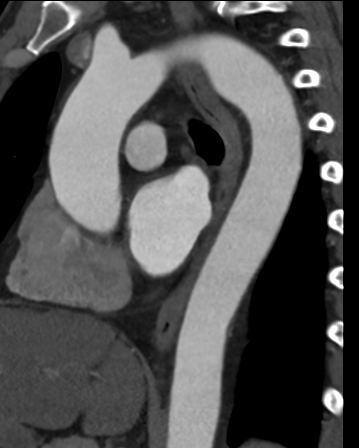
Oblique sagittal (candy-cane) CT angiogram reformat of the thoracic aorta.
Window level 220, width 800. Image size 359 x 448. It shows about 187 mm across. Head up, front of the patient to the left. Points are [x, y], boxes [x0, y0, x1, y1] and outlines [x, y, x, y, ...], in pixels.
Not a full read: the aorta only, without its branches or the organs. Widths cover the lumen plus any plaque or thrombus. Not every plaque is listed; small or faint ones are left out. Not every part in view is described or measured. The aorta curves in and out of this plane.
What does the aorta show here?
Aorta from the ascending part to the descending thoracic part outline [99, 30, 115, 30, 133, 59, 207, 35, 229, 37, 273, 67, 294, 107, 300, 168, 276, 232, 225, 329, 211, 447, 167, 447, 171, 391, 192, 290, 250, 166, 250, 121, 216, 91, 199, 60, 178, 55, 122, 131, 118, 217, 75, 220, 55, 195, 50, 151, 68, 97, 90, 65]: mildly dilated in the descending part.